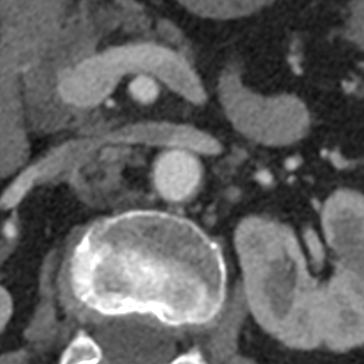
Transverse CT angiography image through the abdomen.
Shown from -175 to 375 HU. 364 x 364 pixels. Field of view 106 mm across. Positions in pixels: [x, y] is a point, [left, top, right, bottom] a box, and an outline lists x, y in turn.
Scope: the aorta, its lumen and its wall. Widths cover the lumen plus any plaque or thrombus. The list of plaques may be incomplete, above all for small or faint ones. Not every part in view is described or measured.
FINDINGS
Abdominal aorta outline [167, 152, 186, 152, 198, 164, 198, 184, 183, 199, 167, 199, 155, 185, 155, 164]: not aneurysmal, dissected or narrowed, 14 x 13 mm.
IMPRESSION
No aneurysm, dissection or stenosis here.